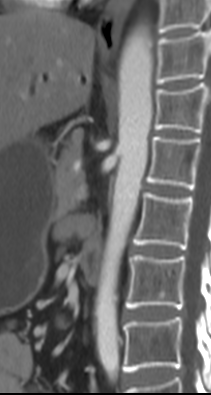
Sagittal CT angiography reformat of the abdominal aorta.
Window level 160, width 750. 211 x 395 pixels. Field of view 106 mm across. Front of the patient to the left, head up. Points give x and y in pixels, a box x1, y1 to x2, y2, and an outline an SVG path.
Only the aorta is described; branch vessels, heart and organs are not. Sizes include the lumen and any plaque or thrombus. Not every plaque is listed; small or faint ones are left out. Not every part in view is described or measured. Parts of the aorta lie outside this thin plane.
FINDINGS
Aorta from the diaphragm to the abdominal part outline M137 31H144L150 41L151 119L146 138V163L138 190L137 203L117 266L115 317L118 366H104L97 348L95 310L110 231L117 174L115 149L119 142L120 67L124 49L131 36Z: unremarkable, up to about 16 mm wide on this picture.
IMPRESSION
Normal aorta here.